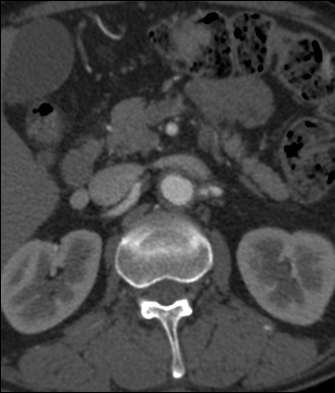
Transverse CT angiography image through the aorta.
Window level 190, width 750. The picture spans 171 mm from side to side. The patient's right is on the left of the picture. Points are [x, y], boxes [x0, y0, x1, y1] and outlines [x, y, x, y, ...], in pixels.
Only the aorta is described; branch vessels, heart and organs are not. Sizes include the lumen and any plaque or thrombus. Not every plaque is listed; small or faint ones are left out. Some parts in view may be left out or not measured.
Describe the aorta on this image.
Aorta: [157, 170, 194, 209]
- finding: wall thickening from plaque or thrombus, without a tight stenosis
- size: diameter about 20 mm
- lumen: [177, 189], 60% of the cross-section, near 290 HU
- non-calcified plaque or thrombus: outline [158, 189, 169, 202, 178, 208, 169, 209, 164, 206, 157, 197], on the right posterior side; outline [169, 170, 182, 170, 188, 173, 193, 181, 174, 173, 167, 174, 161, 179, 160, 177], on the anterior side